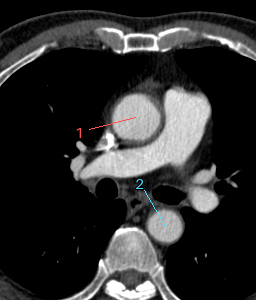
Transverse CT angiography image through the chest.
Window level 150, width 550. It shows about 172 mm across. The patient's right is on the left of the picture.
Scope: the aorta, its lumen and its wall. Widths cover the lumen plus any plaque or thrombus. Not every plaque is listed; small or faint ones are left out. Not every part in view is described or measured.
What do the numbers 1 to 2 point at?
1. Lumen of the ascending aorta.
2. Lumen of the descending aorta.
No aneurysm, dissection or stenosis here.